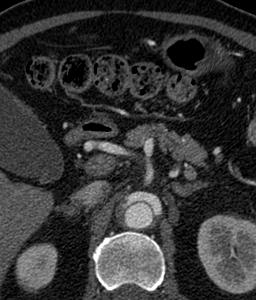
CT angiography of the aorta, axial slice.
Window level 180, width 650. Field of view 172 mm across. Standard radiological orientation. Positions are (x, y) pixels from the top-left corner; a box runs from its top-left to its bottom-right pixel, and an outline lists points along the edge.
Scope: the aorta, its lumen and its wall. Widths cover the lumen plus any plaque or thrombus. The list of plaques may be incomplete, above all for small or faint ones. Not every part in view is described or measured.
Findings:
Aorta (117, 192)-(159, 231): dissected, with a true and a false lumen, diameter about 28 mm. True lumen: (141, 215). False lumen: (133, 199), around most of the circumference, about 260 HU.
Conclusion:
Dissection of the aorta.